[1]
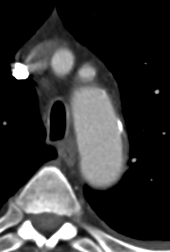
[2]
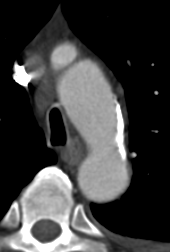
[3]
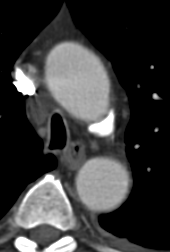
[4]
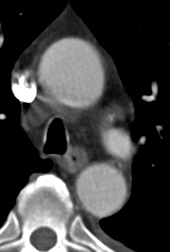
Consecutive axial CT angiography images running from head to feet.
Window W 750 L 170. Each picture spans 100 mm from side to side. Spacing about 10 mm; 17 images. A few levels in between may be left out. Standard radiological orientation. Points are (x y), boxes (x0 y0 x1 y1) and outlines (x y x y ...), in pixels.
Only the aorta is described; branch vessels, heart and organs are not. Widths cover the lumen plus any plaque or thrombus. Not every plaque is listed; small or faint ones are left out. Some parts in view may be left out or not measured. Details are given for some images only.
Image 2. Aortic arch outline (90 66 96 66 99 69 109 89 117 95 122 126 124 128 122 147 125 150 127 182 118 194 110 199 101 201 89 198 79 185 79 169 89 155 90 146 69 117 61 103 58 91 58 85 62 80): not aneurysmal, dissected or narrowed, cut lengthwise, about 29 mm wide. Wall calcification: (120 125).
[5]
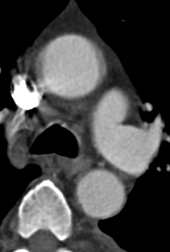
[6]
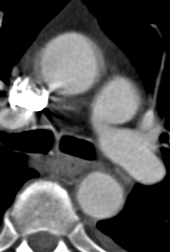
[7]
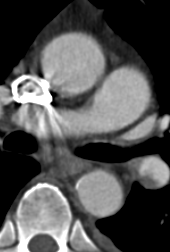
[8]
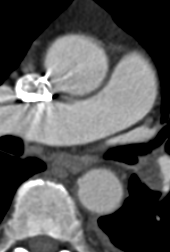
Image 8. Proximal ascending aorta outline (65 36 84 36 101 48 106 58 104 77 94 89 85 91 82 94 56 90 48 81 46 75 45 60 47 52 58 39): slightly wide (borderline), with no dissection or stenosis, diameter about 36 mm. Descending aorta outline (91 170 109 171 120 184 120 198 109 211 93 211 79 198 77 179): no aneurysm, dissection or stenosis, measuring 27 by 25 mm.
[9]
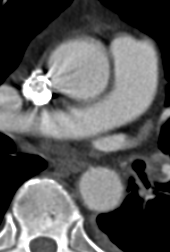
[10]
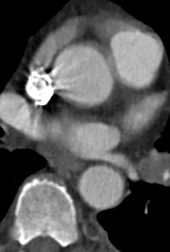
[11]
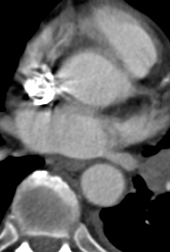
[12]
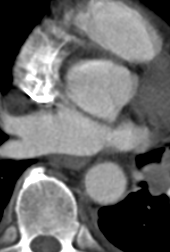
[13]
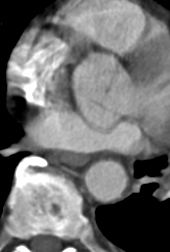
Image 12. Descending aorta outline (104 163 115 165 125 178 124 190 112 202 99 202 87 193 86 175 88 171 94 166): not aneurysmal, dissected or narrowed, measuring 24 by 24 mm.
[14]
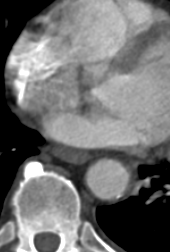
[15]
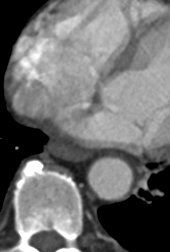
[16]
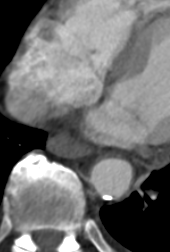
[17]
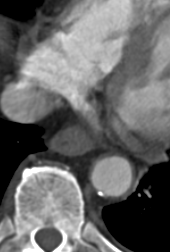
Image 17. Descending aorta outline (110 154 116 154 128 163 130 183 119 195 100 195 93 184 93 172 100 159): single lumen, without aneurysm or stenosis, about 24 mm across. Wall calcification: (100 193), along the right posterior wall.
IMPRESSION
Mild dilatation of the descending aorta, seen on image 3. Borderline calibre of the ascending aorta, seen from images 4 to 10. No dissection or stenosis on these images. Atherosclerosis, with calcified and non-calcified wall material.